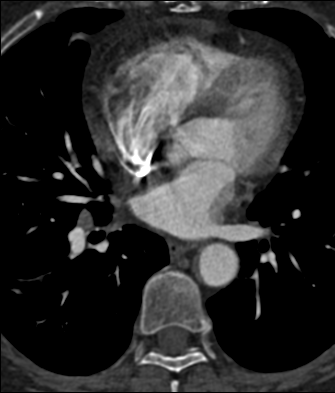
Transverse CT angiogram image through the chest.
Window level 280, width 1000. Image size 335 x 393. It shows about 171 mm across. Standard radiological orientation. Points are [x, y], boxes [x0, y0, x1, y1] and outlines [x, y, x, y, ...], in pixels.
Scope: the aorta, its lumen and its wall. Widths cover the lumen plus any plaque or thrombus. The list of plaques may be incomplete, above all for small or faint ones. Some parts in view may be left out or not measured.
FINDINGS
Descending thoracic aorta [191, 244, 236, 286]: single lumen, without aneurysm or stenosis, measuring 24 by 22 mm. Non-calcified wall material: outline [199, 249, 201, 253, 198, 267, 202, 282, 194, 275, 191, 267, 194, 254], along the right wall.
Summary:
No aneurysm, dissection or stenosis here. Atherosclerosis, with non-calcified plaque or thrombus.